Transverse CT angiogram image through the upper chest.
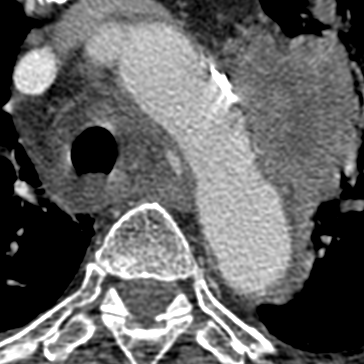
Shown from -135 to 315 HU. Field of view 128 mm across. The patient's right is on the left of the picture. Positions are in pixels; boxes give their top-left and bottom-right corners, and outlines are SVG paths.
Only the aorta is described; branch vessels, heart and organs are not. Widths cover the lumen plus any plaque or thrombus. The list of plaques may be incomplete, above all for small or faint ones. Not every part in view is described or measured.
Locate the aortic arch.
Outline M104 22L172 24L230 78V90L240 100L243 128L257 149V168L282 193L283 215L289 225V266L268 294L239 292L221 274L218 258L206 248L195 203L197 180L183 150L122 88L117 71L97 59V29Z.
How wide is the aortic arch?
Cut lengthwise, about 29 mm wide.
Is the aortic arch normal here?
No aneurysm, dissection or stenosis.
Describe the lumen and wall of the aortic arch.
Patent lumen: about 190 HU. Calcified plaque: (x=218, y=78).